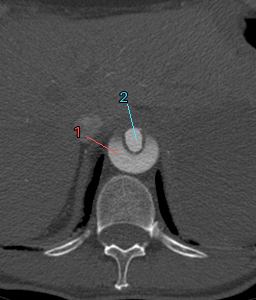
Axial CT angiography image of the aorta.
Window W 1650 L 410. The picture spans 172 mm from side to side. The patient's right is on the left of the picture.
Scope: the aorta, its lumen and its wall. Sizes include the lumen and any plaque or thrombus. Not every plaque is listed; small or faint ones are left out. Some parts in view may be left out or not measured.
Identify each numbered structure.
1. False lumen of the aorta.
2. True lumen of the aorta.
Dissection of the aorta.